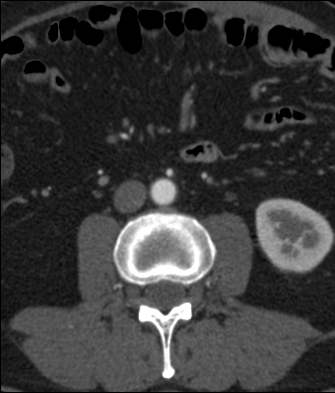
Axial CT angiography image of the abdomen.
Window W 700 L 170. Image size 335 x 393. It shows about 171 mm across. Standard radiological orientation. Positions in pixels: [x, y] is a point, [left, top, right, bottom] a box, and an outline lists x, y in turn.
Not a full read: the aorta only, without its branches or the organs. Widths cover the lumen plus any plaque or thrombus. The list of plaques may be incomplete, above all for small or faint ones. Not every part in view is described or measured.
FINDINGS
Abdominal aorta [152, 179, 175, 203]: normal, diameter about 13 mm. Patent lumen: near 350 HU.
Summary:
Normal aorta here.